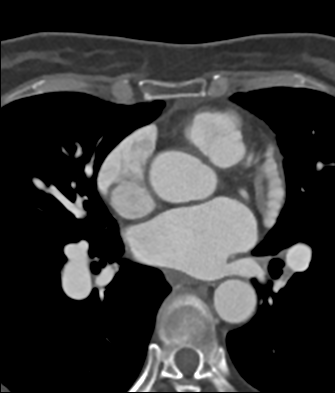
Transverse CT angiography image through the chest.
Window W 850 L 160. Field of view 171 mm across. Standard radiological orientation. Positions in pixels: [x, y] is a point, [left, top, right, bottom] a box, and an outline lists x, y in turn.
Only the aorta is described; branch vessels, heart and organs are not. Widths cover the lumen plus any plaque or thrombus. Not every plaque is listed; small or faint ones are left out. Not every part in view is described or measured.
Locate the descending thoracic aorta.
[215, 280, 254, 321].
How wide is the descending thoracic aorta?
Diameter about 21 mm.
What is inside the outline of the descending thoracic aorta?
Contrast-filled lumen: near 310 HU.
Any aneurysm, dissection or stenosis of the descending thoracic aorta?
Not aneurysmal, dissected or narrowed.